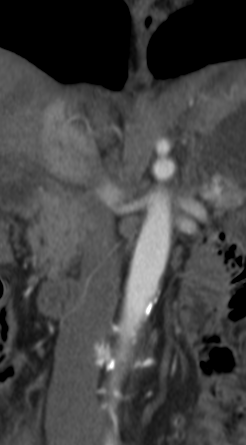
CT angiography of the abdomen, coronal view.
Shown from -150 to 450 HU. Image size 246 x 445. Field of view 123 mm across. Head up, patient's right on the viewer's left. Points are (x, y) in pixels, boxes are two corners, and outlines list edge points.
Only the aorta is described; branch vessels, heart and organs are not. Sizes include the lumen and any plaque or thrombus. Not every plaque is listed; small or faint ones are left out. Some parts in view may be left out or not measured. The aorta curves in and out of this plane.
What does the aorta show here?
Abdominal aorta outline (152, 199) (165, 200) (169, 224) (167, 242) (171, 243) (168, 252) (170, 256) (164, 260) (163, 264) (161, 293) (144, 324) (140, 326) (140, 330) (136, 331) (135, 344) (130, 344) (129, 339) (120, 328) (125, 319) (133, 248) (139, 242) (149, 218) (150, 208) (153, 206): single lumen, without aneurysm or stenosis, up to about 17 mm wide on this picture. Non-calcified plaque or thrombus: (159, 286). Calcified plaque: (148, 309).